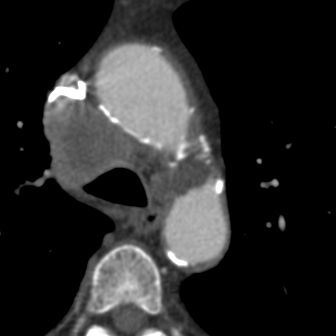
Axial CT angiogram image of the upper chest.
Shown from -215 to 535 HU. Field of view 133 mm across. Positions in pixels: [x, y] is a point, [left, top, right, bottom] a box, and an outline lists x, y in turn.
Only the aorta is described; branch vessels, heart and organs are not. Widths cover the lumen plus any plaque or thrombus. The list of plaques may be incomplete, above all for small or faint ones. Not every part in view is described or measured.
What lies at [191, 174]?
Non-calcified wall material in the aortic arch.
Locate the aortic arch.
Outline [129, 43, 158, 46, 172, 59, 190, 90, 195, 124, 209, 141, 226, 202, 226, 241, 211, 265, 178, 267, 169, 260, 164, 251, 164, 199, 171, 170, 157, 149, 110, 123, 98, 107, 92, 88, 98, 66, 110, 50].
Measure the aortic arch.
Cut lengthwise, about 34 mm wide.
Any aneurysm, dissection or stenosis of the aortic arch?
Single lumen, without aneurysm or stenosis.
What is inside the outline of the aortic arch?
Contrast-filled lumen: outline [129, 43, 159, 48, 179, 74, 190, 118, 187, 135, 177, 139, 171, 152, 166, 151, 162, 137, 152, 138, 127, 125, 95, 93, 93, 84, 102, 58]; outline [210, 177, 213, 180, 209, 191, 218, 194, 221, 199, 222, 214, 226, 221, 226, 241, 217, 257, 191, 265, 189, 257, 183, 257, 182, 252, 178, 255, 166, 243, 164, 219, 175, 197, 204, 185]. Non-calcified wall material: [191, 130]; [191, 174]. Wall calcification: [114, 120]; [178, 262]; [219, 186].